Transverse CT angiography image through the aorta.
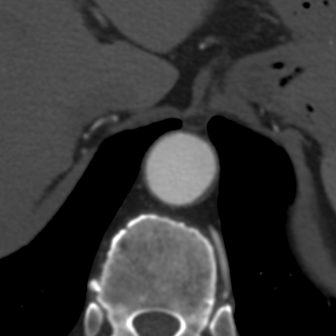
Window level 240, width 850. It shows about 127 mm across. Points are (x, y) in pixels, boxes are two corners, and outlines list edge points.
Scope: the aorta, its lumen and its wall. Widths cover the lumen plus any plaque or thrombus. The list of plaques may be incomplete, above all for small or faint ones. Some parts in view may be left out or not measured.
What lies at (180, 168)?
Contrast-filled lumen of the aorta.
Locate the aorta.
Outline (176, 133) (195, 136) (212, 151) (217, 181) (204, 201) (168, 203) (149, 186) (149, 154) (166, 136).
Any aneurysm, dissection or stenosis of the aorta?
Not aneurysmal, dissected or narrowed.
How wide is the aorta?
About 27 mm across.
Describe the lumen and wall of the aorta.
Contrast-filled lumen: about 360 HU. Non-calcified wall material: outline (214, 176) (217, 181) (212, 193) (204, 201) (196, 203) (195, 198) (204, 192), on the left posterior side, about 40 HU.